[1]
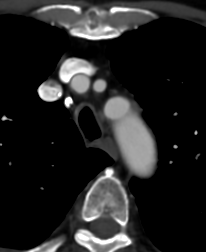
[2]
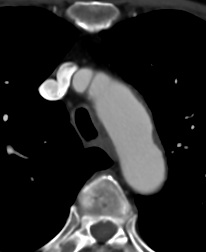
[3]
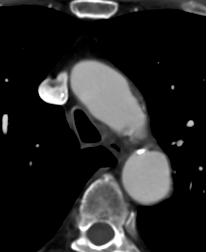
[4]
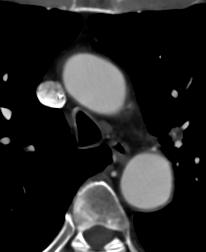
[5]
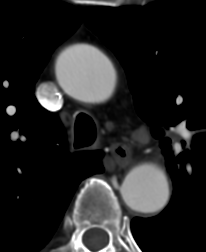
Consecutive axial CT angiography images running from head to feet.
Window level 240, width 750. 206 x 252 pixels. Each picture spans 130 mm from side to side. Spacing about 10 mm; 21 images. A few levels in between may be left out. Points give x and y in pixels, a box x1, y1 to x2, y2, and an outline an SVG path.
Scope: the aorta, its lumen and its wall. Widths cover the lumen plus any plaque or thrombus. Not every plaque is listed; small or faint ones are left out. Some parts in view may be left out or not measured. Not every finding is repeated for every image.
Image 2. Aortic arch outline M81 69L102 73L123 85L143 107L161 144L163 178L154 189L140 191L127 181L120 156L97 113L94 102L73 85L74 75Z: single lumen, without aneurysm or stenosis, seen along its length, about 27 mm in width. Non-calcified wall material: (x=155, y=139).
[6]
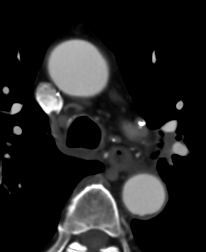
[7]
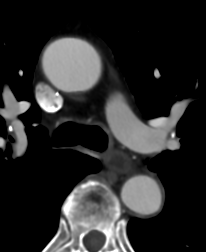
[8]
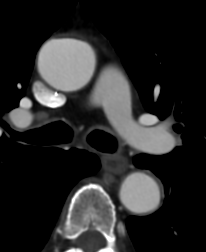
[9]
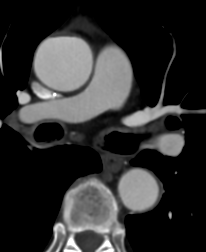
Image 7. Ascending aorta outline M63 38L85 41L93 48L97 55L100 62V72L90 87L83 90H63L55 86L46 75L43 68V54L50 44Z: borderline calibre; not dissected or narrowed, 38 x 34 mm. Descending aorta outline M139 176L148 177L153 180L159 190V206L153 212L142 213L131 209L122 198L125 183Z: no aneurysm, dissection or stenosis, about 24 mm across.
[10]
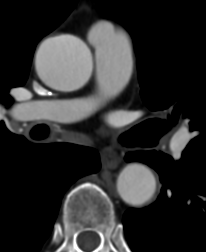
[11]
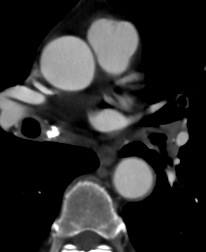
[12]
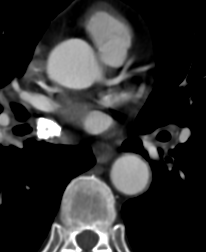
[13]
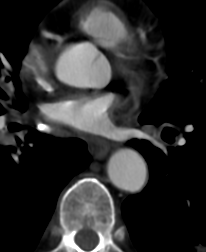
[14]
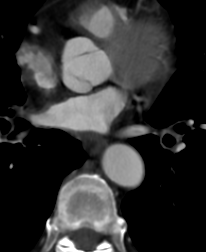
Image 13. Descending aorta outline M121 150L133 151L144 164V180L136 190L119 187L110 178V160Z: no aneurysm, dissection or stenosis, 27 x 23 mm.
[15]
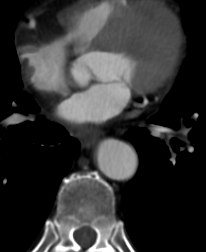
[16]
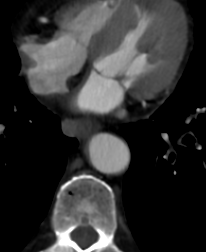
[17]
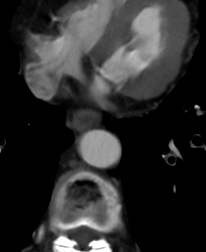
Image 17. Descending aorta outline M94 130L107 132L119 145L118 156L111 163L104 166H98L88 162L81 153V141L88 132Z: not aneurysmal, dissected or narrowed, 25 x 23 mm.
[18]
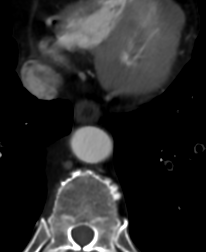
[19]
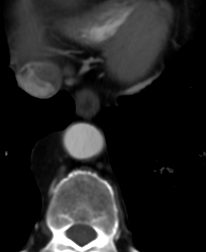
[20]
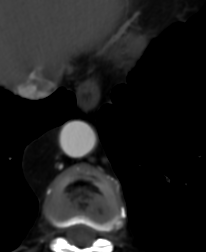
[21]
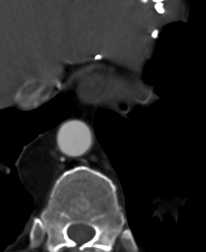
Image 20. Aorta outline M71 122H82L86 124L94 136L91 148L80 156L68 154L61 145V132L63 127Z: no aneurysm, dissection or stenosis, about 22 mm across.
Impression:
Mild dilatation of the descending aorta, seen from images 4 to 5. Borderline calibre of the ascending aorta, seen from images 6 to 10. No dissection or stenosis on these images. Atherosclerosis, with calcified and non-calcified wall material.